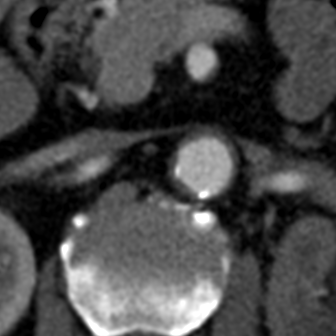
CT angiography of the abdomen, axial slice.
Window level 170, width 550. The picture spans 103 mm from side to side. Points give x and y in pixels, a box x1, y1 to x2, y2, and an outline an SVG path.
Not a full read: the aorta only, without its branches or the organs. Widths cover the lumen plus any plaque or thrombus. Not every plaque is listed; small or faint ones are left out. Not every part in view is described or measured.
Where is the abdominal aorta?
x1=172 y1=140 x2=228 y2=198.
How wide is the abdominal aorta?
18 x 16 mm.
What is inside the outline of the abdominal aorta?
Contrast-filled lumen: about 250 HU. Wall calcification: (x=203, y=194), on the posterior side.
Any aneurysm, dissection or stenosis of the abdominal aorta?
Single lumen, without aneurysm or stenosis.